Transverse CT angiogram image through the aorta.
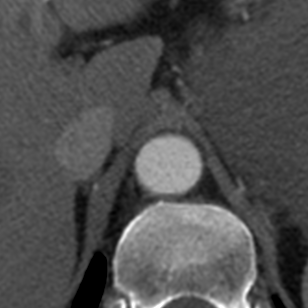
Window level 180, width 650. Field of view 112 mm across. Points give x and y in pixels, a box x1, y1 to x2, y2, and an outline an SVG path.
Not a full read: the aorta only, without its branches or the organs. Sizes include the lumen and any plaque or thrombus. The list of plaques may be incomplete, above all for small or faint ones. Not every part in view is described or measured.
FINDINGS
Aorta x1=138 y1=137 x2=199 y2=192: no aneurysm, dissection or stenosis, diameter about 21 mm. Patent lumen: near 270 HU.
IMPRESSION
No aneurysm, dissection or stenosis here.